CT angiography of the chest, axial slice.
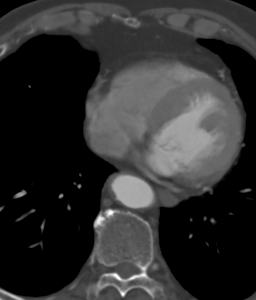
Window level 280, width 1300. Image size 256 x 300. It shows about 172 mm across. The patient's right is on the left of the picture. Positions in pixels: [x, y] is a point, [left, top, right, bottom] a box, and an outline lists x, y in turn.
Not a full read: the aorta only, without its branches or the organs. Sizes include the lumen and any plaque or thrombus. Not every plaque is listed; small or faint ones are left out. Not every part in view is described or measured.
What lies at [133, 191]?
Patent lumen of the descending thoracic aorta.
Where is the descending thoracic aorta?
Outline [118, 175, 131, 175, 143, 180, 152, 190, 153, 201, 144, 207, 130, 207, 120, 204, 112, 189, 112, 182].
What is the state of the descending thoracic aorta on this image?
No aneurysm, dissection or stenosis.
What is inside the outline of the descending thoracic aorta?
Patent lumen: near 490 HU.
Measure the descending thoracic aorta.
About 21 mm wide, cut at a slant.